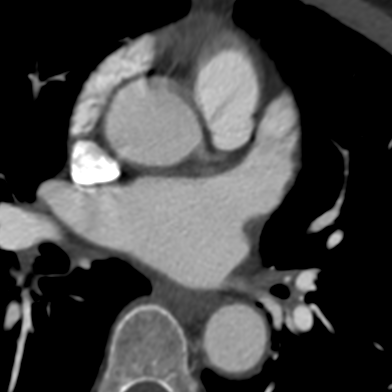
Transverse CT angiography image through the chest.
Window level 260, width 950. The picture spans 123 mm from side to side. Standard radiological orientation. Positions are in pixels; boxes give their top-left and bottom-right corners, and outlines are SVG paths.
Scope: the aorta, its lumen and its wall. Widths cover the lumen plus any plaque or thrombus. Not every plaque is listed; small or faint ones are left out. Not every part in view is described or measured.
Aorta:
Ascending aorta x1=104 y1=81 x2=204 y2=163: no aneurysm, dissection or stenosis, short axis about 25 mm (oblique cut). Lumen: near 370 HU.
Descending thoracic aorta x1=205 y1=305 x2=266 y2=370: no aneurysm, dissection or stenosis, 22 x 20 mm. Lumen: about 380 HU.
Conclusion:
No aneurysm, dissection or stenosis here.